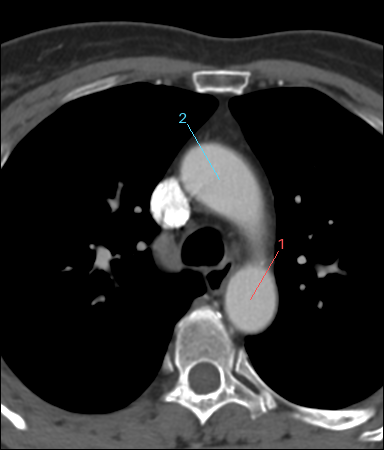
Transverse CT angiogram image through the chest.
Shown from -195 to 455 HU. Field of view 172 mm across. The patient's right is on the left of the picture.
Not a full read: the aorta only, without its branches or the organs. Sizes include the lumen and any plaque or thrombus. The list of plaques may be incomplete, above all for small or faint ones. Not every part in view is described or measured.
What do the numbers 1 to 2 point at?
1. Lumen of the descending thoracic aorta.
2. Lumen of the ascending aorta.
No aneurysm, dissection or stenosis here.